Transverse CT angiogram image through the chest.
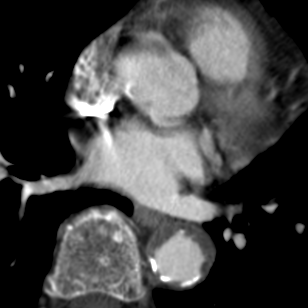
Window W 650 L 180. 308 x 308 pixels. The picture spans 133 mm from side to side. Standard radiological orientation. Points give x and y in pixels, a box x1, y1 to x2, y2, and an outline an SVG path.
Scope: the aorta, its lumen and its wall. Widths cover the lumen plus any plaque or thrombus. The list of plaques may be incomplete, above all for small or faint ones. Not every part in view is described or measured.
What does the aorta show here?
[{"segment": "proximal ascending aorta", "location": "x1=116 y1=53 x2=197 y2=126", "finding": "no aneurysm, dissection or stenosis", "size": "about 29 mm wide, cut at a slant"},
{"segment": "descending thoracic aorta", "location": "x1=148 y1=223 x2=211 y2=286", "finding": "not aneurysmal, dissected or narrowed", "size": "measuring 27 by 27 mm", "contrast-filled lumen": "(x=181, y=258), near 320 HU", "non-calcified wall material": "outline M176 223L194 226L208 241L211 257L205 273H201V265L206 256L199 243L193 240V235L187 234L183 228L176 230L158 247L150 250L154 236L166 226Z, along the anterior wall", "wall calcification": "(x=154, y=266), along the right wall; (x=164, y=278), along the posterior wall; (x=195, y=279), along the left posterior wall"}]